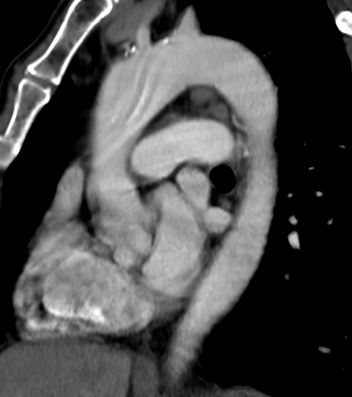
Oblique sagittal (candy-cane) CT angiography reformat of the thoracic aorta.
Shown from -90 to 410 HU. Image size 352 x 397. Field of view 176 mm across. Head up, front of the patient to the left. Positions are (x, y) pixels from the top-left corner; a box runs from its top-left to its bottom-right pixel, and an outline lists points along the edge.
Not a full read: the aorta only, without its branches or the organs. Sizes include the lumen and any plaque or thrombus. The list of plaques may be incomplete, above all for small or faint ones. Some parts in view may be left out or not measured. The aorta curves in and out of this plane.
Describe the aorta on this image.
Aorta from the ascending part to the descending thoracic part (78, 30)-(276, 354): not aneurysmal, dissected or narrowed, up to about 30 mm wide on this picture. Non-calcified plaque or thrombus: (199, 341).